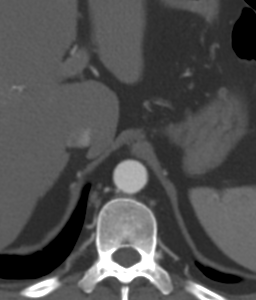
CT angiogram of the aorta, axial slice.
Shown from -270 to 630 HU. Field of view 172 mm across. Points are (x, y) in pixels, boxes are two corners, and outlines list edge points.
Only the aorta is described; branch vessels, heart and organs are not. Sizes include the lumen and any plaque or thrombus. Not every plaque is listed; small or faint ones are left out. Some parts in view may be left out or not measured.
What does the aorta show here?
Aorta: (114, 161)-(146, 192)
- finding: not aneurysmal, dissected or narrowed
- size: diameter about 22 mm